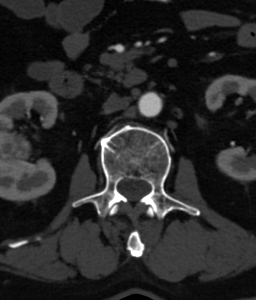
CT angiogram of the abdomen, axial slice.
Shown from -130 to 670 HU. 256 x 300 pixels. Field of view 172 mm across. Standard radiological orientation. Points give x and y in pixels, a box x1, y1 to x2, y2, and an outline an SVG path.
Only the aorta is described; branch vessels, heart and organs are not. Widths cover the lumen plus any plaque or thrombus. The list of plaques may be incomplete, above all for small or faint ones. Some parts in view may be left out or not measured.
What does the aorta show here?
Abdominal aorta: outline M147 93H154L161 101L159 111L151 116L143 114L139 108L141 97Z
- finding: no aneurysm, dissection or stenosis
- size: diameter about 16 mm